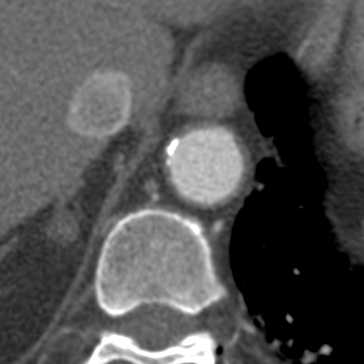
Transverse CT angiogram image through the chest.
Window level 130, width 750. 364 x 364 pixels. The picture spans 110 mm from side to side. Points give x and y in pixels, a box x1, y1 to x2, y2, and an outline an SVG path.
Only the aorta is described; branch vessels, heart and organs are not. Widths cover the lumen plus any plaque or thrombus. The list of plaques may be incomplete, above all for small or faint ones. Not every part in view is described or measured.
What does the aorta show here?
Descending aorta: x1=164 y1=121 x2=250 y2=207
- finding: no aneurysm, dissection or stenosis
- size: about 26 mm across
- contrast-filled lumen: outline M216 128L232 135L241 157V175L222 198L200 202L177 188L173 182V162L189 132Z
- non-calcified plaque or thrombus: (x=206, y=125), on the anterior side; outline M237 138L245 144L250 158L247 180L239 192L235 186L243 173L242 157L235 146Z, along the left wall
- calcified plaque: (x=171, y=148), on the right side